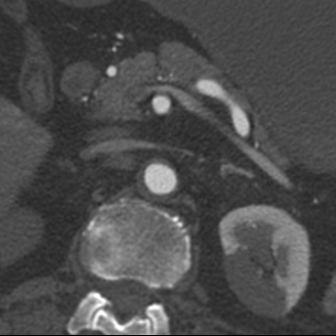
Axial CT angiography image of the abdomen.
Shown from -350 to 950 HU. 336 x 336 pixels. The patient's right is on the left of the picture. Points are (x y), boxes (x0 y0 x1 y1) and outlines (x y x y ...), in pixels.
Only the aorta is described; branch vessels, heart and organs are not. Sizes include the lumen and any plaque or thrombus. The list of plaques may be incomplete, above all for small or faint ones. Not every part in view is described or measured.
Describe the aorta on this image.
Abdominal aorta: outline (148 163 160 163 174 173 174 188 160 198 145 196 137 186 137 174)
- finding: non-enhancing wall thickening beside the lumen
- lumen: outline (150 165 162 165 174 173 176 182 172 190 150 190 145 181 145 172), taking 65% of the vessel's area, about 620 HU
- wall thickening: (142 186), along the right posterior wall